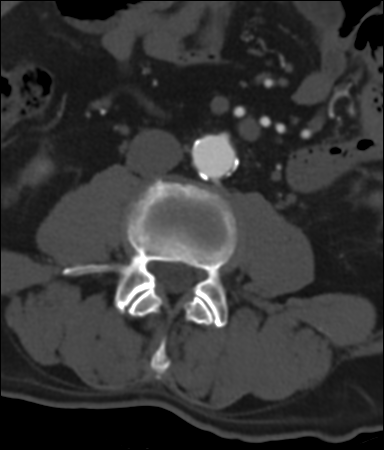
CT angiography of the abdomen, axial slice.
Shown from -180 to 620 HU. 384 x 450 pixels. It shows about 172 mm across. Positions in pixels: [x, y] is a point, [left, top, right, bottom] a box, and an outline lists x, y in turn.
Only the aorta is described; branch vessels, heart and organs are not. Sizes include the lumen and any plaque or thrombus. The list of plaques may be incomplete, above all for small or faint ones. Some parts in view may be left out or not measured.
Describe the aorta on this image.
Abdominal aorta [192, 135, 237, 179]: not aneurysmal, dissected or narrowed, measuring 22 by 20 mm. Wall calcification: [197, 142], along the right anterior wall; [204, 176], on the right posterior side; [236, 162], along the left wall.